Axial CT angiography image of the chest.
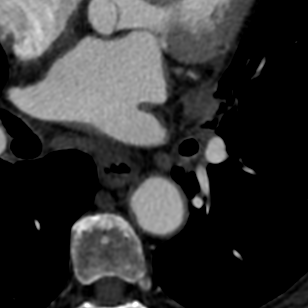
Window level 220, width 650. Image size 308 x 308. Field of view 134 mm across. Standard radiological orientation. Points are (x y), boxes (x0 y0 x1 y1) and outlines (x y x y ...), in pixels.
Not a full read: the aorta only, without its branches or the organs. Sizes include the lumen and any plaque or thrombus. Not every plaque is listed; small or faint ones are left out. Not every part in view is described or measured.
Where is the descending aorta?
(129 178 183 233).
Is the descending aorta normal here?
No aneurysm, dissection or stenosis.
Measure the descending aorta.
Diameter about 24 mm.
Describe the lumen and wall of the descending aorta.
Lumen: about 310 HU.